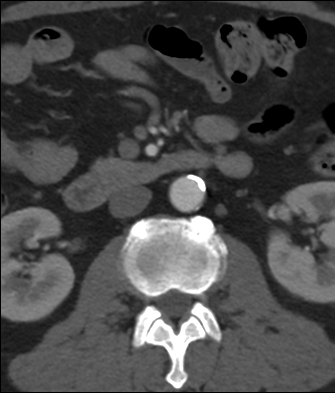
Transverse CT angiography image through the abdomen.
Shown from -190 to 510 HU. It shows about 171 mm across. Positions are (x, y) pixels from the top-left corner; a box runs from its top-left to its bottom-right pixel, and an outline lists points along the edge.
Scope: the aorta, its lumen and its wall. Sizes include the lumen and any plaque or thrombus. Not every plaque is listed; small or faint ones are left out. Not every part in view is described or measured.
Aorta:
Abdominal aorta outline (188, 174) (201, 178) (205, 191) (202, 198) (193, 207) (183, 209) (173, 201) (172, 190) (173, 185): not aneurysmal, dissected or narrowed, 19 x 16 mm. Calcified plaque: (201, 185), on the left anterior side.
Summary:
No aneurysm, dissection or stenosis here. Atherosclerosis, with aortic wall calcification.